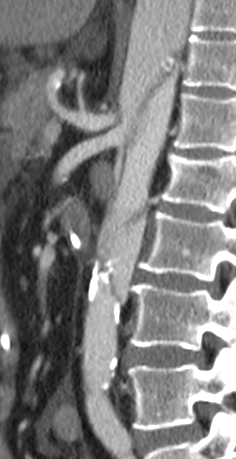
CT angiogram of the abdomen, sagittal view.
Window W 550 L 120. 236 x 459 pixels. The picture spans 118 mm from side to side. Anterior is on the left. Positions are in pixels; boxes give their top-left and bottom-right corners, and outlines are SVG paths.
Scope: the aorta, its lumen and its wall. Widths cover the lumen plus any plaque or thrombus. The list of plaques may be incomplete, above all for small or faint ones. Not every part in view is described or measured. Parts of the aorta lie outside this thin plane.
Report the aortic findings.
Aorta from the descending thoracic part to the abdominal part outline M138 0H190V12L165 137L148 183L141 244L126 300L114 305L88 295V287L116 192L120 149L110 145V133L116 127L112 117L120 107Z: dissection, with two lumens, greatest width here about 27 mm. True lumen: outline M177 63L165 137L152 164L144 196L148 200L142 209L111 231L107 223L112 222L113 202L118 194L116 187L125 172L128 148L136 142L134 136L141 127L137 118L147 107L145 101L158 93Z, about 250 HU. False lumen: outline M142 215L145 216L146 222L143 227L141 244L130 273L125 300L121 302L116 295L111 275L116 267L114 262L119 259L114 255L104 257L105 241H99L100 234L103 233L107 240L109 234L116 231L123 223L134 225Z; outline M138 0H190L189 21L182 45L169 52L162 49L164 57L160 60L165 70L141 99L136 124L128 125L126 135L120 140L114 128L122 122L119 101Z. Wall calcification: (x=91, y=292); (x=104, y=277); (x=117, y=305).
Abdominal aorta outline M88 296H94L99 301L113 303L114 306L115 303L116 306L122 305L115 326L117 361L113 371L114 375L109 381V387L102 391L108 405H103L88 397L89 389L84 368Z: not aneurysmal, dissected or narrowed, greatest width here about 16 mm. Wall calcification: (x=91, y=296); (x=114, y=362); (x=116, y=313).